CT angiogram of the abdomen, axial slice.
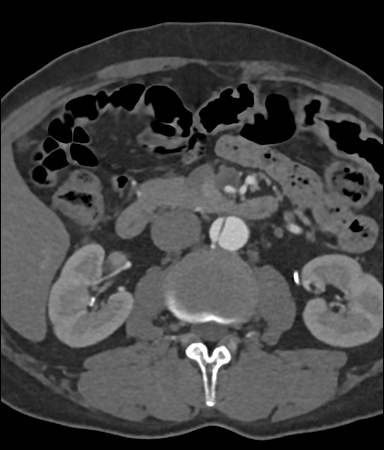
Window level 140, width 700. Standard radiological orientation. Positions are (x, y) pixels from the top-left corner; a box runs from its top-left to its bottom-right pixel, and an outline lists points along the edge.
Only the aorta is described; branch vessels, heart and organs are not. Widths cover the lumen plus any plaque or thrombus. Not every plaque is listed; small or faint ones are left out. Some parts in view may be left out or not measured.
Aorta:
Abdominal aorta outline (229, 215) (242, 219) (248, 233) (245, 243) (231, 254) (219, 246) (213, 245) (209, 233) (212, 223) (217, 218): dissection, with two lumens. True lumen: outline (217, 218) (221, 218) (222, 221) (218, 239) (213, 244) (209, 231), on the right side. False lumen: outline (225, 216) (236, 216) (242, 219) (248, 233) (245, 243) (231, 254) (218, 244), near 300 HU.
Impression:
Dissection of the abdominal aorta.